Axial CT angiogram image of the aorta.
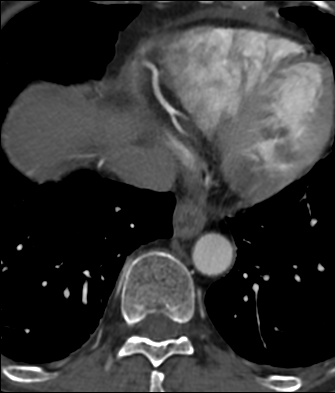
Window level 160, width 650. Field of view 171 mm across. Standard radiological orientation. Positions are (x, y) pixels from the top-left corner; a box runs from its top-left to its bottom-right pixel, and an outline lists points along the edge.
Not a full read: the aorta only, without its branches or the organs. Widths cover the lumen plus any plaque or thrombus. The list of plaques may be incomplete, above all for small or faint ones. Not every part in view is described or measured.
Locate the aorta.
(194, 236)-(231, 273).
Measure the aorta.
Measuring 20 by 19 mm.
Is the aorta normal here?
No aneurysm, dissection or stenosis.
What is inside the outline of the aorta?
Patent lumen: about 240 HU.